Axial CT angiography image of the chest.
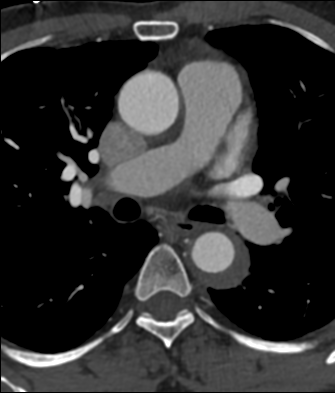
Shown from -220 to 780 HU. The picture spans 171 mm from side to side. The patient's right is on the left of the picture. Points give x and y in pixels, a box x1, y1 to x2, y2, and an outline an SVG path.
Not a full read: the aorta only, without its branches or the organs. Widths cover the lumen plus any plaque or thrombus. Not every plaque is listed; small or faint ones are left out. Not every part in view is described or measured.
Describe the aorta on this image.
Ascending aorta x1=118 y1=71 x2=178 y2=134: not aneurysmal, dissected or narrowed, 33 x 31 mm. Contrast-filled lumen: about 430 HU.
Descending thoracic aorta x1=187 y1=228 x2=249 y2=286: non-enhancing thickening of the wall, 34 x 29 mm. Contrast-filled lumen: outline M208 232L223 233L233 246L232 261L221 271L202 270L191 257V251L197 238Z, on the right anterior side, 50% of the cross-section, near 420 HU. Wall thickening: (x=236, y=270), on the left posterior side.